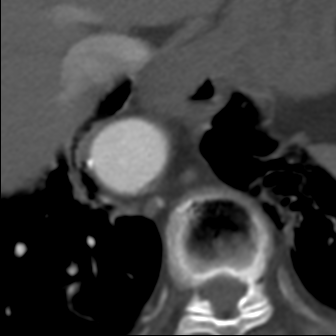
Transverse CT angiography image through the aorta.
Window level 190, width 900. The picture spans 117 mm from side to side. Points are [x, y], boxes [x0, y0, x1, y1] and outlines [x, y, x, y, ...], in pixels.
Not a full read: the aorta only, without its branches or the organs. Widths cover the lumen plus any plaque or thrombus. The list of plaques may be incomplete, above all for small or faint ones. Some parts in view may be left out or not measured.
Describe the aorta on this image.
Aorta [86, 117, 168, 197]: no aneurysm, dissection or stenosis, diameter about 28 mm. Lumen: near 370 HU.